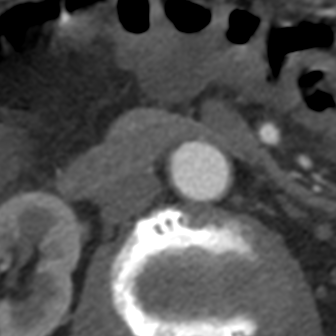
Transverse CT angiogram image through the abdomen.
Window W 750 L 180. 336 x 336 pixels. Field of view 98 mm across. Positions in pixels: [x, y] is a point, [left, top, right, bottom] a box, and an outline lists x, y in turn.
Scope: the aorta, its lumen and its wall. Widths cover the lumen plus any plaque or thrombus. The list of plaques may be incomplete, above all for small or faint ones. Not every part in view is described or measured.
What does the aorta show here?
Abdominal aorta outline [185, 144, 213, 146, 226, 161, 226, 186, 214, 198, 190, 198, 176, 186, 171, 159]: no aneurysm, dissection or stenosis, diameter about 17 mm.